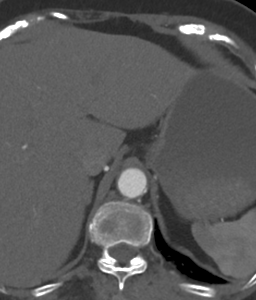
CT angiography of the aorta, axial slice.
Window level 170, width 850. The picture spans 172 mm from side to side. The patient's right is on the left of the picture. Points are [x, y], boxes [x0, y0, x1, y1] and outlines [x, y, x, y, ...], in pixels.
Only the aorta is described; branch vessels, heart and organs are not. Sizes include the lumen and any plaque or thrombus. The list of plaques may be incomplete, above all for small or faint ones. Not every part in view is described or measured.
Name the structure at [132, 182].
Contrast-filled lumen of the aorta.
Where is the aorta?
[119, 169, 145, 196].
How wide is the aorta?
Measuring 19 by 18 mm.
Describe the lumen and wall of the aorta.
Contrast-filled lumen: near 360 HU.
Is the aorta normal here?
Not aneurysmal, dissected or narrowed.